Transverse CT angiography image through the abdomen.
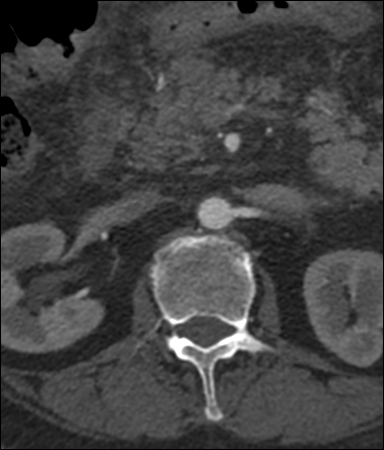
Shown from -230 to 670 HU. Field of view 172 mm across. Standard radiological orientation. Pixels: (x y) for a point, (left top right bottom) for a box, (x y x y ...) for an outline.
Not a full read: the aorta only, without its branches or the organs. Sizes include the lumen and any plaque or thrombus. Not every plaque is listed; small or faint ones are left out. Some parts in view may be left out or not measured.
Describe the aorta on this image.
Abdominal aorta (200 198 233 228): single lumen, without aneurysm or stenosis, 16 x 14 mm.